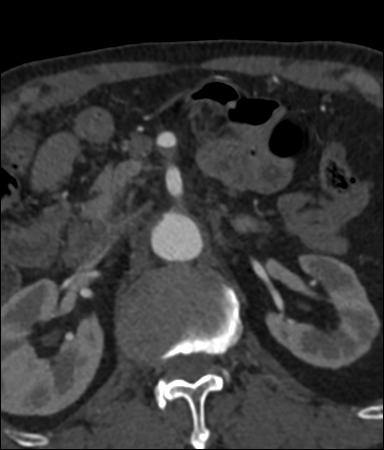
Transverse CT angiogram image through the aorta.
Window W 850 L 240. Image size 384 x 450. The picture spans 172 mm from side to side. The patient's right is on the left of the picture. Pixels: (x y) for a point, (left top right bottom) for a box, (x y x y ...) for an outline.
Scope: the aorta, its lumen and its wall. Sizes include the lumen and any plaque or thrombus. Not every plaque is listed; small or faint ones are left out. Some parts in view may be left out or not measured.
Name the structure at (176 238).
Patent lumen of the aorta.
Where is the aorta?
(152 212 201 260).
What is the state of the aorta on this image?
No aneurysm, dissection or stenosis.
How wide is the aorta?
23 x 21 mm.
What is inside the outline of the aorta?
Patent lumen: near 360 HU.